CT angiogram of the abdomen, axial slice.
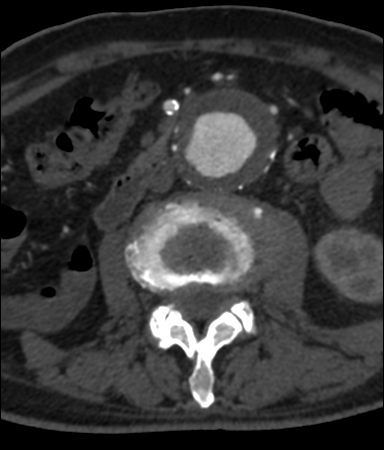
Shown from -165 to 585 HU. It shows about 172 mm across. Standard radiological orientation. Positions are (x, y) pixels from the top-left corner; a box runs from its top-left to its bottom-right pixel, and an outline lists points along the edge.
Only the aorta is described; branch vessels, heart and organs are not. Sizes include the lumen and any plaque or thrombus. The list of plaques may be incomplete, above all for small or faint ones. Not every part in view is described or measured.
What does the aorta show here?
Abdominal aorta: (173, 89)-(279, 191)
- finding: aneurysmal
- size: measuring 48 by 46 mm
- contrast-filled lumen: (220, 143), about 290 HU
- non-calcified wall material: (248, 109)